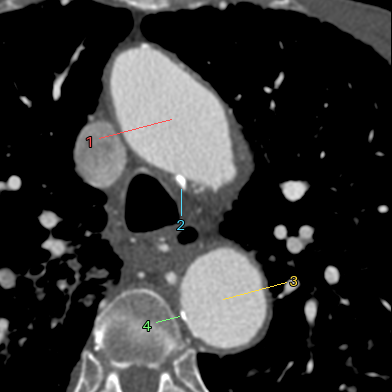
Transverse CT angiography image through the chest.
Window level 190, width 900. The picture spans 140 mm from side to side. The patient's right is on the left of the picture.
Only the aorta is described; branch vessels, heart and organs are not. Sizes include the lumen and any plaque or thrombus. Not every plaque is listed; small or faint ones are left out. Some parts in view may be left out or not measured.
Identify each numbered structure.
1. Contrast-filled lumen of the ascending aorta.
2. Calcified plaque in the ascending aorta.
3. Contrast-filled lumen of the descending aorta.
4. Calcified plaque in the descending aorta.
Mild dilatation of the descending aorta. Aortic wall calcification.